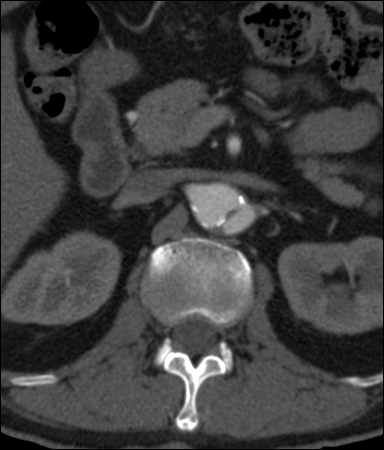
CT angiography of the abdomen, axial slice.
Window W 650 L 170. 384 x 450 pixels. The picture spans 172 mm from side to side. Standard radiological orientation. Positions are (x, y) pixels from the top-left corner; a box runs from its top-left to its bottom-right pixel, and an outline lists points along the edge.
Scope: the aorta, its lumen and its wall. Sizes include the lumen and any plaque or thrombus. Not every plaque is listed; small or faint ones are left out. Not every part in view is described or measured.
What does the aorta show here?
Abdominal aorta: (191, 185)-(248, 233)
- finding: dissection, with two lumens
- size: 27 x 20 mm
- true lumen: outline (210, 185) (226, 185) (233, 189) (237, 193) (239, 207) (227, 212) (221, 209) (212, 221) (207, 221) (205, 216) (198, 218) (199, 207) (194, 196) (200, 186), on the right anterior side, near 250 HU
- false lumen: outline (241, 205) (248, 206) (243, 226) (238, 231) (227, 233) (224, 224), on the left posterior side, near 220 HU
- calcified plaque: (194, 208), along the right wall; (241, 200), along the left wall